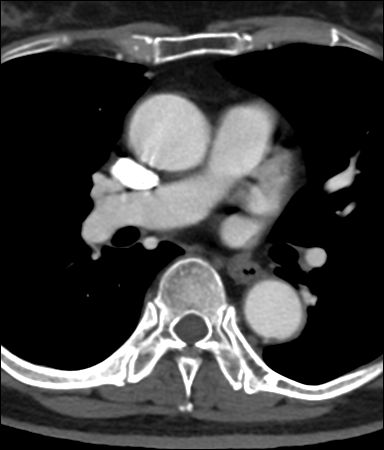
Axial CT angiography image of the chest.
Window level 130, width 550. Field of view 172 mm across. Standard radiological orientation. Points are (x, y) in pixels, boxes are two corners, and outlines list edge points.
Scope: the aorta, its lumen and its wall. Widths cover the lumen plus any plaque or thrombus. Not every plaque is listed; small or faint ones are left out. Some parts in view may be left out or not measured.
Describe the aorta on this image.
Proximal ascending aorta: outline (160, 95) (172, 95) (183, 99) (203, 117) (206, 131) (204, 152) (200, 159) (189, 167) (174, 170) (150, 167) (140, 158) (137, 148) (132, 143) (131, 124) (137, 109) (144, 102)
- finding: single lumen, without aneurysm or stenosis
- size: about 34 mm across
Descending aorta: outline (263, 282) (279, 282) (289, 287) (297, 298) (299, 323) (287, 336) (264, 336) (252, 327) (246, 317) (249, 293)
- finding: not aneurysmal, dissected or narrowed
- size: 26 x 24 mm
- contrast-filled lumen: about 280 HU